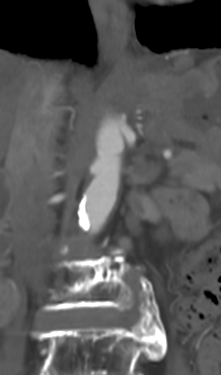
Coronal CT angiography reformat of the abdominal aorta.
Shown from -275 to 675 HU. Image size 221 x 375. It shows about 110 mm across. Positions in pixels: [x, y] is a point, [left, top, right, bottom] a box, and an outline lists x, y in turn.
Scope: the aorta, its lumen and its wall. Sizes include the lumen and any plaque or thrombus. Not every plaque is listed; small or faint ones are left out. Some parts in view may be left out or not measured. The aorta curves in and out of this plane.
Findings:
Abdominal aorta outline [112, 122, 120, 122, 117, 125, 122, 127, 120, 150, 116, 154, 120, 198, 113, 207, 113, 216, 104, 219, 99, 231, 83, 231, 78, 223, 78, 207, 87, 182, 92, 182, 97, 175, 93, 164, 99, 158, 99, 135, 105, 124]: no aneurysm, dissection or stenosis, cut off-center by this plane. Lumen: [103, 196]. Non-calcified wall material: [117, 196]. Calcified plaque: [82, 217].
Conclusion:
No aneurysm, dissection or stenosis here. Atherosclerosis, with calcified and non-calcified wall material.